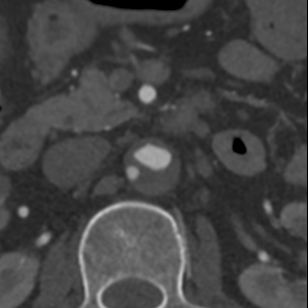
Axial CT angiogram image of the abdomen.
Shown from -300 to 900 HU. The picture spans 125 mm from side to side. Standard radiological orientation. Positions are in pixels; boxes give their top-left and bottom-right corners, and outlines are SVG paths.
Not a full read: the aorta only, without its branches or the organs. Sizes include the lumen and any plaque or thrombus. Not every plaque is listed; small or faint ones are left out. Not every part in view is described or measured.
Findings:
Abdominal aorta x1=125 y1=138 x2=180 y2=196: dissection, measuring 24 by 22 mm. True lumen: outline M148 143L170 152V161L165 168L151 169L133 156L137 149Z, on the anterior side, about 460 HU. False lumen: (x=153, y=182), around most of the circumference, about 50 HU.
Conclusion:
Dissection of the abdominal aorta.